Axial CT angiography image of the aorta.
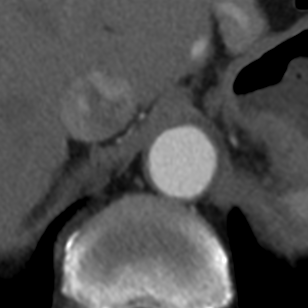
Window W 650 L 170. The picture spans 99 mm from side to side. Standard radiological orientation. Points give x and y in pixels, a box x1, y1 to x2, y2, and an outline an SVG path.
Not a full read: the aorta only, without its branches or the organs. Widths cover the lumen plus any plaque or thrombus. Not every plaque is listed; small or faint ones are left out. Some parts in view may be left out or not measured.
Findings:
Aorta x1=150 y1=128 x2=215 y2=195: single lumen, without aneurysm or stenosis, 23 x 21 mm.
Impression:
No aneurysm, dissection or stenosis here.